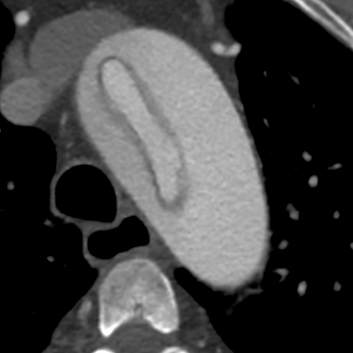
Axial CT angiogram image of the upper chest.
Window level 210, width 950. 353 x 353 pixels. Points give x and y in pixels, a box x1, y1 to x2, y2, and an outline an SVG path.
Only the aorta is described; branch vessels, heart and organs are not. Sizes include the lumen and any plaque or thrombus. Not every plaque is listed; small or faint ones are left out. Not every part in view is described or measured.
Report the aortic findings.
Aortic arch x1=76 y1=29 x2=266 y2=286: dissection. True lumen: outline M109 50L130 62L128 69L153 92L163 116L185 190L171 205L159 198L152 166L134 155L120 108L101 89L104 62L97 57L104 54V62L114 59L107 55Z. False lumen: (x=219, y=233), near 380 HU.